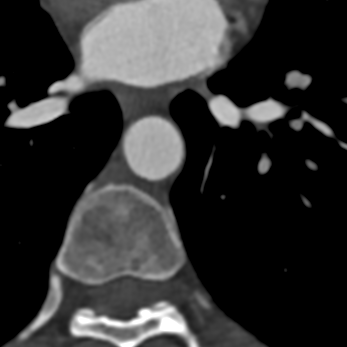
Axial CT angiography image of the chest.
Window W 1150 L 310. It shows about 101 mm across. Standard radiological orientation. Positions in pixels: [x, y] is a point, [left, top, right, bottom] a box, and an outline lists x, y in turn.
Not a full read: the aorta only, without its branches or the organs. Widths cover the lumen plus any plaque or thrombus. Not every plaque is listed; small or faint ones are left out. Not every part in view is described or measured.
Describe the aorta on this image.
Descending thoracic aorta: outline [146, 118, 164, 120, 179, 137, 179, 160, 162, 177, 146, 177, 127, 158, 129, 132]
- finding: no aneurysm, dissection or stenosis
- size: diameter about 17 mm
- contrast-filled lumen: about 490 HU